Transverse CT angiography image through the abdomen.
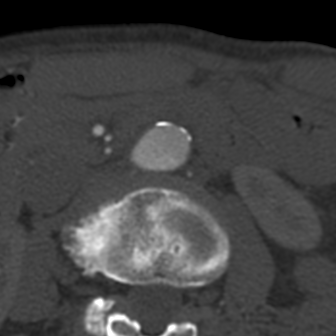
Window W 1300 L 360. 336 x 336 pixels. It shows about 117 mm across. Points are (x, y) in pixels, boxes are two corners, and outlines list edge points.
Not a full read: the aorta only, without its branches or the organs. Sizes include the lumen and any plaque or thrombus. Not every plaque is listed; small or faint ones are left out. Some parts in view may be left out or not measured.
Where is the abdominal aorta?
(131, 120)-(189, 171).
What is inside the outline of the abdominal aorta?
Contrast-filled lumen: about 340 HU. Calcified plaque: (162, 123), on the anterior side; (182, 130), on the left anterior side.
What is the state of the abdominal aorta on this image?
No aneurysm, dissection or stenosis.
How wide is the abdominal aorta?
22 x 17 mm.